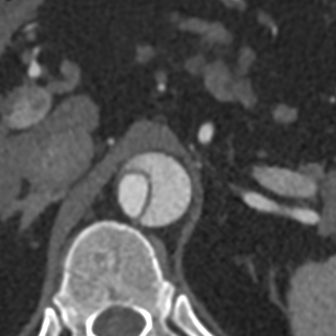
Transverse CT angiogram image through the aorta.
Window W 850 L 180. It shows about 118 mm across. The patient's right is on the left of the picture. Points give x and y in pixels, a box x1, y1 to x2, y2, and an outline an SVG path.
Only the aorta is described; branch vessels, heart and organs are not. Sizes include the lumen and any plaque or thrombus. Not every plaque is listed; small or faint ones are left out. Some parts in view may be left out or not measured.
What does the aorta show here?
Aorta x1=118 y1=154 x2=190 y2=225: dissected, with a true and a false lumen, about 25 mm across. True lumen: (x=132, y=192), along the right wall. False lumen: outline M145 154L171 158L188 177L190 198L184 210L167 223L147 225L141 221L153 198L151 173L134 164Z, along the left wall, about 340 HU.